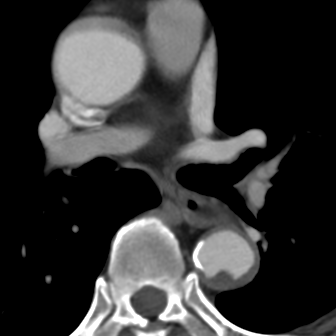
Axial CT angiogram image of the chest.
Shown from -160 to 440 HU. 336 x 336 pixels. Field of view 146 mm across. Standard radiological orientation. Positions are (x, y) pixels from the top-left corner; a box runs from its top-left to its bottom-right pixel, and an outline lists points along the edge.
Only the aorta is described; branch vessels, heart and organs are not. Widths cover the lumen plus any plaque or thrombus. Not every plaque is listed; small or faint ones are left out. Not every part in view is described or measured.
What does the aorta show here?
Ascending aorta outline (91, 26) (114, 31) (126, 37) (142, 53) (142, 68) (137, 81) (123, 95) (106, 104) (90, 104) (72, 95) (56, 75) (55, 57) (59, 42) (73, 31): borderline in width, below aneurysm size; no dissection or stenosis, 38 x 33 mm.
Descending thoracic aorta outline (220, 225) (232, 225) (243, 230) (253, 240) (257, 250) (257, 263) (253, 273) (243, 283) (232, 288) (220, 288) (209, 283) (193, 261) (193, 249) (200, 239) (209, 230): not aneurysmal, dissected or narrowed, 28 x 27 mm. Lumen: outline (220, 232) (231, 232) (240, 236) (253, 252) (253, 263) (237, 277) (228, 269) (221, 268) (213, 275) (206, 275) (201, 269) (203, 266) (198, 252) (207, 238). Non-calcified plaque or thrombus: (223, 279), on the posterior side; (239, 232), on the anterior side. Wall calcification: (197, 263), along the right wall.